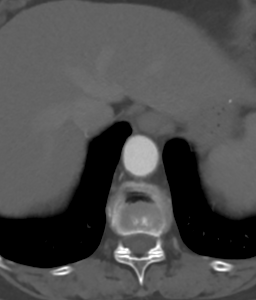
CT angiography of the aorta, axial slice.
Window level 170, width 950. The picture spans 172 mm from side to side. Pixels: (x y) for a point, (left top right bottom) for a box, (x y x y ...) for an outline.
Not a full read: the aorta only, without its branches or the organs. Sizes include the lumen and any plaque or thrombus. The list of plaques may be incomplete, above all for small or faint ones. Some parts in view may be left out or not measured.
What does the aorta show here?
[{"segment": "aorta", "location": "(125 137 156 174)", "finding": "not aneurysmal, dissected or narrowed", "size": "measuring 26 by 21 mm"}]